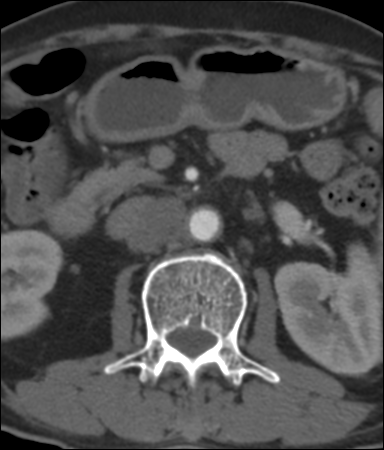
Transverse CT angiography image through the abdomen.
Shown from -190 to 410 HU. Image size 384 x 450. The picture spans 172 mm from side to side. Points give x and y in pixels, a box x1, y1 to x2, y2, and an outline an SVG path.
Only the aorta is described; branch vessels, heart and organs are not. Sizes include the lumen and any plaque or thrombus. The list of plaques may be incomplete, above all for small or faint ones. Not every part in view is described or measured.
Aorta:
Abdominal aorta x1=191 y1=210 x2=216 y2=239: single lumen, without aneurysm or stenosis, measuring 14 by 12 mm. Contrast-filled lumen: near 250 HU.
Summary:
No aneurysm, dissection or stenosis here.